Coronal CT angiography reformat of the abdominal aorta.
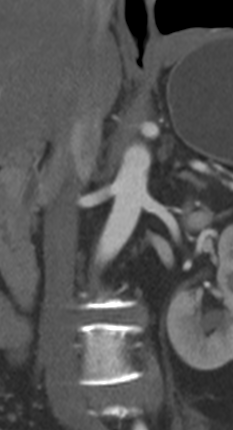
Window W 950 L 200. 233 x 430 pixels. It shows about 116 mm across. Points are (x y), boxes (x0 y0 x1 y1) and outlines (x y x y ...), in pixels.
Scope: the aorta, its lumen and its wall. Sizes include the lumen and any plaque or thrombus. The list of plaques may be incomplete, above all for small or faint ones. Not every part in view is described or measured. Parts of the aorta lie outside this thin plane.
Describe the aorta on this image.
Abdominal aorta outline (133 145 144 147 148 154 149 161 145 170 145 190 148 203 139 209 136 221 127 238 115 253 112 256 100 256 101 239 116 203 116 195 110 193 109 187 115 182 124 163 124 157): normal, up to about 16 mm wide on this picture.